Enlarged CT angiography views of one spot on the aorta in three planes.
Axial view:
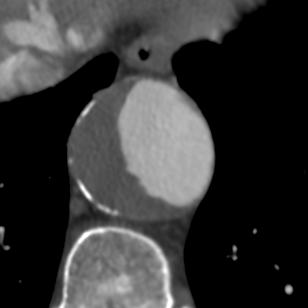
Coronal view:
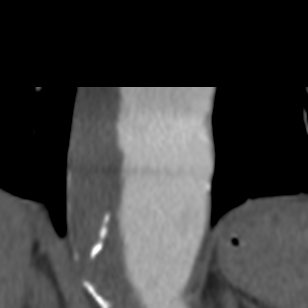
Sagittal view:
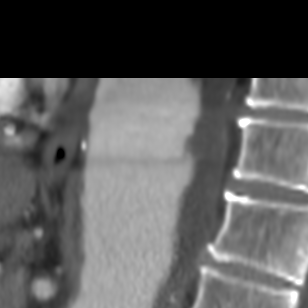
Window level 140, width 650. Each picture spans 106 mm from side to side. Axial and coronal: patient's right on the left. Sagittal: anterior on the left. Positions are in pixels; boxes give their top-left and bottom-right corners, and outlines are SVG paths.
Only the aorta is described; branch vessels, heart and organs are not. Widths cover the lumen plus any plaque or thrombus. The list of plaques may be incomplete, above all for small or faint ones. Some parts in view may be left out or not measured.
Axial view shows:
Aorta outline M126 79H154L166 83L193 102L209 132L211 171L203 190L184 205L154 216L110 218L79 193V179L71 162V133L80 111L95 94Z: aneurysmal dilatation, about 49 mm across. Contrast-filled lumen: (x=167, y=145), along the left wall. Non-calcified wall material: outline M126 79H133L134 83L117 120L126 169L138 177L147 194L172 205L169 211L154 216H125L101 205L80 184L71 162V133L94 109L90 99L103 88Z, on the right side, near 20 HU. Calcified plaque: (x=87, y=194), along the right posterior wall.
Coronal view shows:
Aorta from the descending thoracic part to the diaphragm outline M79 87H214L209 103V139L216 147L210 156L209 236L197 253L205 269L189 272L191 284L179 294L186 307H99L88 286L81 285L78 260L73 259L75 247L67 241L73 181L69 144L75 141Z: aneurysm, greatest width here about 48 mm. Contrast-filled lumen: (x=165, y=173). Non-calcified wall material: (x=96, y=171); (x=199, y=265). Calcified plaque: (x=99, y=299).
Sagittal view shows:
Aorta from the descending thoracic part to the diaphragm outline M100 78H236L226 96L218 228L203 244L209 260L197 261L191 271L199 275L174 295L183 305L71 307L84 265L75 221L88 163L83 138Z: aneurysm, greatest width here about 46 mm. Contrast-filled lumen: (x=134, y=181). Non-calcified wall material: (x=200, y=194).
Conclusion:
Aneurysm of the descending thoracic aorta. Calcified and non-calcified wall material.